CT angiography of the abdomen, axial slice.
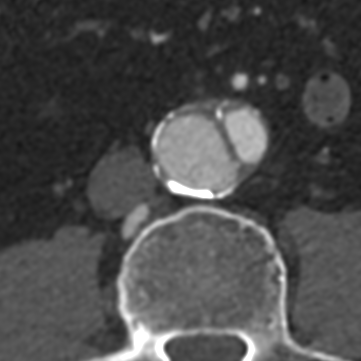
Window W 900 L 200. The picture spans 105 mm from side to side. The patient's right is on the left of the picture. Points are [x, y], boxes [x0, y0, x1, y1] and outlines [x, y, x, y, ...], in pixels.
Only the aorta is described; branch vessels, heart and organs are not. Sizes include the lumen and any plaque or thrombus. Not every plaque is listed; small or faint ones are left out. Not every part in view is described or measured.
Findings:
Abdominal aorta [152, 102, 266, 200]: dissected, with a true and a false lumen, measuring 35 by 27 mm. True lumen: outline [243, 106, 252, 109, 264, 125, 266, 149, 249, 158, 248, 163, 239, 164, 223, 114], on the left side, near 380 HU. False lumen: outline [190, 113, 213, 120, 220, 132, 234, 167, 234, 181, 223, 187, 190, 186, 157, 165, 154, 153, 159, 137, 176, 115], on the right side, near 300 HU. Calcified plaque: [204, 194], on the right posterior side.
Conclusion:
Dissection of the abdominal aorta. Aortic wall calcification.